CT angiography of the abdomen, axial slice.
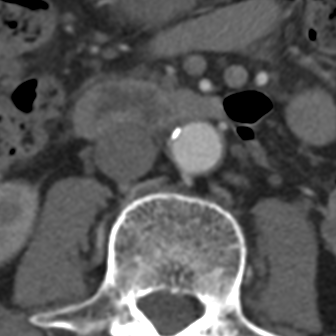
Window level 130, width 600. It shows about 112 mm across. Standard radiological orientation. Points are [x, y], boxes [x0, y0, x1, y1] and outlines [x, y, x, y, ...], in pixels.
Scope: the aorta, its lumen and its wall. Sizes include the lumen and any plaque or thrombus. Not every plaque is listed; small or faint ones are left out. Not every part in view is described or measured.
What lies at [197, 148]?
Patent lumen of the abdominal aorta.
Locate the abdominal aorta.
[168, 119, 219, 171].
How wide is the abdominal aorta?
About 17 mm across.
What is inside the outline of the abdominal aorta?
Patent lumen: near 220 HU. Calcified plaque: [175, 134], on the right anterior side.
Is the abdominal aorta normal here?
Single lumen, without aneurysm or stenosis.